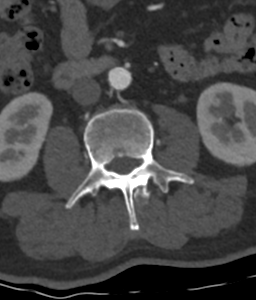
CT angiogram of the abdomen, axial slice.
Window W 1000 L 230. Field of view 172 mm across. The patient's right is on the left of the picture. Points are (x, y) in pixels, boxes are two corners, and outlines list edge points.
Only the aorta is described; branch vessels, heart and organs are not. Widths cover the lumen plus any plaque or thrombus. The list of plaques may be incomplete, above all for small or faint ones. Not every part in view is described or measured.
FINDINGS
Abdominal aorta outline (115, 67) (124, 67) (130, 73) (130, 82) (123, 89) (113, 88) (108, 80) (109, 71): not aneurysmal, dissected or narrowed, measuring 16 by 15 mm.
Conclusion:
No aneurysm, dissection or stenosis here.